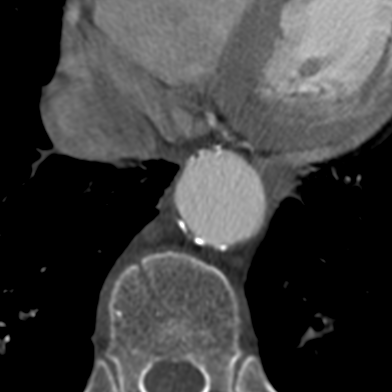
CT angiogram of the chest, axial slice.
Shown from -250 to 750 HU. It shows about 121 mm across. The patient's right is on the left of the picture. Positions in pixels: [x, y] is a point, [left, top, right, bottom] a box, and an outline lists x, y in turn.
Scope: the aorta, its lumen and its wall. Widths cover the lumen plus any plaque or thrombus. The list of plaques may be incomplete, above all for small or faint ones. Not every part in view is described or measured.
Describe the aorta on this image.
[{"segment": "descending aorta", "location": "outline [213, 148, 239, 156, 259, 176, 264, 190, 264, 215, 257, 231, 237, 240, 228, 253, 214, 253, 189, 244, 176, 231, 176, 221, 180, 218, 176, 207, 176, 185, 182, 177, 180, 161, 191, 152]", "finding": "not aneurysmal, dissected or narrowed", "size": "about 30 mm across", "wall calcification": "[199, 241], along the right posterior wall; [223, 247], on the posterior side"}]